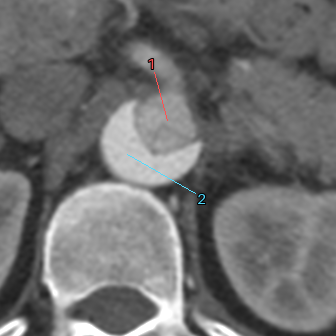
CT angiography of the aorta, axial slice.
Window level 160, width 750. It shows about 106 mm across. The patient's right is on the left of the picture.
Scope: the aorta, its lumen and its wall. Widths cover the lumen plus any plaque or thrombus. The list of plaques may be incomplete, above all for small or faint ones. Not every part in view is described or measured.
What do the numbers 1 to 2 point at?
1. True lumen of the aorta.
2. False lumen of the aorta.
Dissection of the aorta.